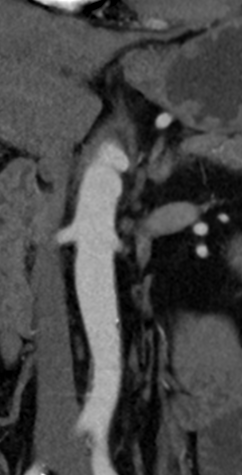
CT angiography of the abdomen, coronal view.
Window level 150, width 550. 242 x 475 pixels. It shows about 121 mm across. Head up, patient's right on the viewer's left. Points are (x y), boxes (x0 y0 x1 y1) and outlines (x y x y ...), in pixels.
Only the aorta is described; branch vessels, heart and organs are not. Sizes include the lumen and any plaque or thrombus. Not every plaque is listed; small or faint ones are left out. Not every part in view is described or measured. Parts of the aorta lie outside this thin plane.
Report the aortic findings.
Abdominal aorta outline (105 143 117 146 128 164 116 171 121 185 113 213 113 231 118 245 112 253 112 282 120 374 105 436 94 436 90 429 78 427 88 387 95 378 95 363 76 283 78 241 66 238 63 230 74 222 84 175): no aneurysm, dissection or stenosis, up to about 20 mm wide on this picture.